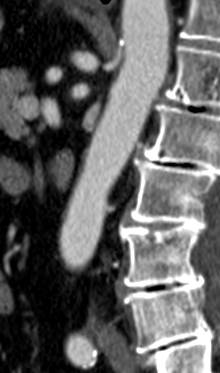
Sagittal CT angiography reformat of the abdominal aorta.
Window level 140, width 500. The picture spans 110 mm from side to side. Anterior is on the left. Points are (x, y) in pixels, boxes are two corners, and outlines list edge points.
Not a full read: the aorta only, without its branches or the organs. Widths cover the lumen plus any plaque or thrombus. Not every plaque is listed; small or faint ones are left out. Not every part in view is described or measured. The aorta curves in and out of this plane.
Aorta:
Aorta from the descending thoracic part to the abdominal part outline (124, 0) (165, 0) (166, 14) (170, 16) (170, 45) (164, 82) (145, 116) (137, 147) (129, 153) (109, 188) (105, 216) (90, 258) (83, 265) (67, 265) (60, 249) (60, 236) (92, 137) (110, 99) (111, 81) (119, 75) (123, 64) (119, 36) (122, 34): single lumen, without aneurysm or stenosis, up to about 24 mm wide on this picture. Wall calcification: (121, 42).
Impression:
No aneurysm, dissection or stenosis here. Atherosclerosis, with calcified plaque.